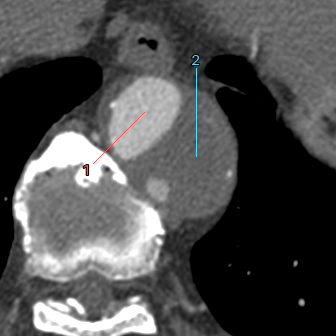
CT angiogram of the chest, axial slice.
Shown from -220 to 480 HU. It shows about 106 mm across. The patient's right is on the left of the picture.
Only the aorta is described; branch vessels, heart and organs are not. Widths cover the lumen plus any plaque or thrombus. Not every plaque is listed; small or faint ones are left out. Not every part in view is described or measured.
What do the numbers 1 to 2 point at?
1. True lumen of the descending aorta.
2. Non-calcified plaque or thrombus in the descending aorta.
Dissection of the descending aorta.